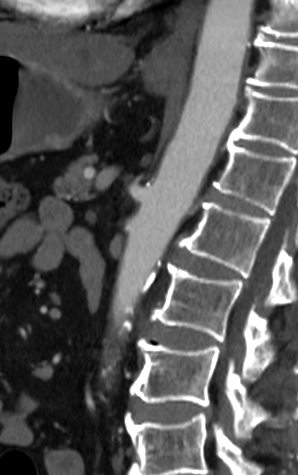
Sagittal CT angiogram reformat of the abdominal aorta.
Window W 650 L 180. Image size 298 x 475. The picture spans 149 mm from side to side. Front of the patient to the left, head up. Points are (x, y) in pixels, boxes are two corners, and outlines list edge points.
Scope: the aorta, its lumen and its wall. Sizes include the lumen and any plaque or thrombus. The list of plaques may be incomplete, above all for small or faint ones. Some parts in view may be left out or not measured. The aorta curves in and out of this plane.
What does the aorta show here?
[{"segment": "aorta from the descending thoracic part to the abdominal part", "location": "(97, 0)-(256, 384)", "finding": "not aneurysmal, dissected or narrowed", "size": "greatest width here about 24 mm", "non-calcified plaque or thrombus": "outline (113, 288) (118, 289) (115, 298) (115, 314) (128, 313) (136, 319) (119, 323) (119, 332) (129, 333) (130, 338) (122, 338) (124, 340) (123, 351) (105, 367) (102, 367) (101, 357) (107, 349) (103, 346) (101, 339) (108, 329) (108, 313) (111, 311); outline (139, 293) (146, 294) (145, 302) (141, 307) (134, 307) (133, 303); outline (244, 53) (249, 56) (249, 59) (245, 63) (246, 70) (242, 72) (241, 63)", "calcified plaque": "(127, 324); (148, 184); (151, 278); (159, 263)"}]